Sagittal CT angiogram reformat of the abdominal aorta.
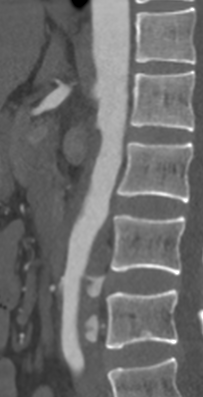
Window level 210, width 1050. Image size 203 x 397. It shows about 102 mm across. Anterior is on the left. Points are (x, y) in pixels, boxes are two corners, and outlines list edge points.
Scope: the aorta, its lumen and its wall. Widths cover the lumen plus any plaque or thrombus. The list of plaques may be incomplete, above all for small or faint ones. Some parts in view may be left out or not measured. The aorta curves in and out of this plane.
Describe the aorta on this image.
Aorta from the descending thoracic part to the diaphragm: (91, 0)-(129, 106)
- finding: not aneurysmal, dissected or narrowed
- size: up to about 19 mm wide on this picture
Abdominal aorta: outline (98, 107) (127, 107) (124, 158) (114, 197) (109, 198) (110, 223) (105, 228) (106, 260) (96, 315) (98, 358) (67, 361) (58, 348) (61, 281) (75, 205) (71, 198) (77, 196) (78, 182) (91, 160) (92, 152) (87, 151) (94, 133) (89, 112)
- finding: dissection
- size: up to about 19 mm wide on this picture
- true lumen: outline (99, 107) (127, 108) (123, 150) (116, 182) (109, 198) (108, 214) (91, 245) (85, 270) (79, 282) (75, 329) (82, 360) (68, 361) (62, 348) (61, 281) (65, 278) (63, 275) (66, 268) (70, 233) (89, 190) (90, 175) (101, 147) (101, 131) (96, 125), about 400 HU
- non-calcified plaque or thrombus: (83, 185); (88, 310)